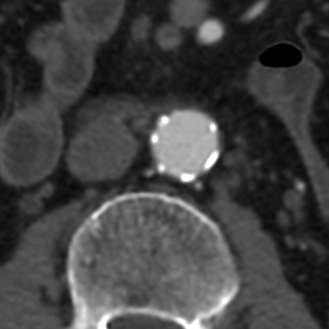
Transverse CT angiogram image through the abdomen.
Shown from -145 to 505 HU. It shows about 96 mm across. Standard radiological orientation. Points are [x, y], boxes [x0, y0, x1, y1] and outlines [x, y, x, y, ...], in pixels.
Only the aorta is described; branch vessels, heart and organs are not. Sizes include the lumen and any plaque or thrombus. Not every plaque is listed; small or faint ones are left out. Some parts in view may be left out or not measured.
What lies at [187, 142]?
Patent lumen of the abdominal aorta.
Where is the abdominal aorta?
[150, 110, 218, 181].
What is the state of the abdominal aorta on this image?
Single lumen, without aneurysm or stenosis.
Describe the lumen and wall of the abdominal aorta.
Patent lumen: [187, 142], near 290 HU. Wall calcification: [154, 138], along the right wall; [161, 167], on the right posterior side; [164, 119], on the right anterior side; [211, 160], on the left posterior side; [212, 127], along the left anterior wall.
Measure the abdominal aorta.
Diameter about 21 mm.